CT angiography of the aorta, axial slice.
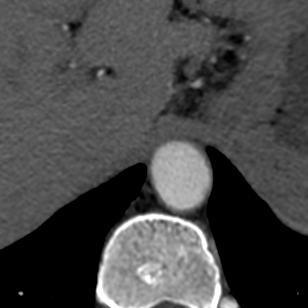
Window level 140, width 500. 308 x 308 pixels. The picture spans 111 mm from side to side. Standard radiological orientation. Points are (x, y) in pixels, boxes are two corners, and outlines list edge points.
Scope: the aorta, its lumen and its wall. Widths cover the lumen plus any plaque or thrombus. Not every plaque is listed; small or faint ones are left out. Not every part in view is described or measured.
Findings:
Aorta outline (169, 145) (191, 147) (206, 168) (206, 185) (201, 198) (193, 206) (173, 206) (157, 188) (153, 175) (155, 157): not aneurysmal, dissected or narrowed, 24 x 19 mm. Contrast-filled lumen: about 230 HU.
Summary:
No aneurysm, dissection or stenosis here.